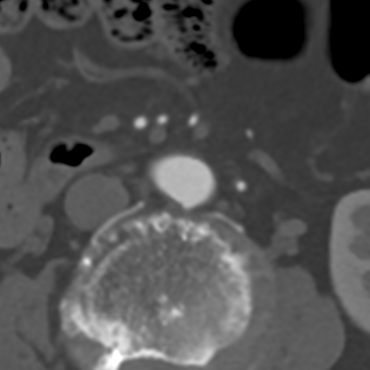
CT angiography of the abdomen, axial slice.
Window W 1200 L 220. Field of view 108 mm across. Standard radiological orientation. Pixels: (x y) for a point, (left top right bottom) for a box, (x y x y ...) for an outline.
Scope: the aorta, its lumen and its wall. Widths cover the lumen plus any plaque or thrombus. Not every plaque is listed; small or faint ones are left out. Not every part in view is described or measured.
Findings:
Abdominal aorta outline (171 157 196 159 208 169 211 190 203 200 184 204 156 181 156 167): no aneurysm, dissection or stenosis, short axis about 13 mm (oblique cut).
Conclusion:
No aneurysm, dissection or stenosis here.